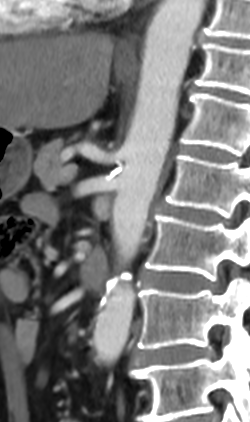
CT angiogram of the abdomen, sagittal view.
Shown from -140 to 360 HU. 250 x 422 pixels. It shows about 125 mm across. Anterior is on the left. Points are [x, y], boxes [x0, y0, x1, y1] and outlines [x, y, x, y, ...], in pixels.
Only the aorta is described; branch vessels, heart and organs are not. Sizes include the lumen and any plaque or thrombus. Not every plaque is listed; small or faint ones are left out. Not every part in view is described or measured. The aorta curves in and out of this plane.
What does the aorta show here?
Aorta from the descending thoracic part to the abdominal part outline [166, 0, 210, 0, 201, 4, 175, 89, 167, 175, 146, 209, 151, 235, 131, 259, 134, 296, 125, 340, 107, 367, 97, 355, 95, 333, 103, 290, 122, 265, 114, 222, 117, 186, 140, 103, 149, 29]: not aneurysmal, dissected or narrowed, up to about 21 mm wide on this picture. Lumen: [154, 113], about 240 HU. Non-calcified plaque or thrombus: [110, 363]; outline [122, 258, 130, 263, 130, 269, 127, 271, 121, 270]; [166, 169]. Calcified plaque: [103, 301]; [110, 284]; [126, 276].